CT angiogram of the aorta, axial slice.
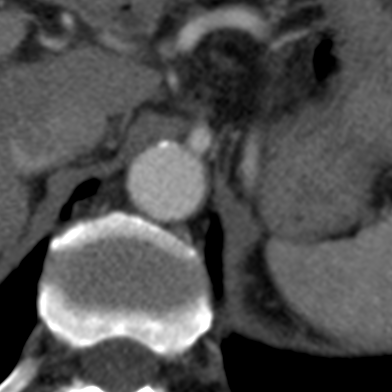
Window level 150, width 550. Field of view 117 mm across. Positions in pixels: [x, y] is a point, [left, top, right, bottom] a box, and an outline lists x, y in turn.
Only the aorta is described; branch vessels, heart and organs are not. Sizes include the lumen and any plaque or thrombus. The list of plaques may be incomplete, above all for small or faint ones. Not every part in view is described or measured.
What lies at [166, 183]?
Patent lumen of the aorta.
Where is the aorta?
[128, 142, 204, 220].
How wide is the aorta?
23 x 23 mm.
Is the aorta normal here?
Single lumen, without aneurysm or stenosis.
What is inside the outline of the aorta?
Patent lumen: about 210 HU. Wall calcification: [164, 143], along the anterior wall.